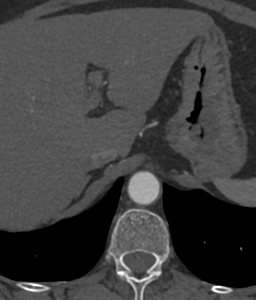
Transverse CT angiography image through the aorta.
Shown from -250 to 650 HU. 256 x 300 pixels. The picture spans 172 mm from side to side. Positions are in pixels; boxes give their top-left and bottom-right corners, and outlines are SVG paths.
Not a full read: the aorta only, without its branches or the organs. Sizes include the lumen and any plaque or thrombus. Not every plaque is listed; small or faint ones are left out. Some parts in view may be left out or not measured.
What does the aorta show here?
Aorta: x1=129 y1=172 x2=158 y2=203
- finding: not aneurysmal, dissected or narrowed
- size: diameter about 21 mm
- contrast-filled lumen: near 340 HU